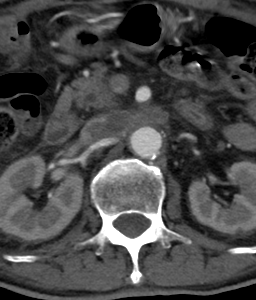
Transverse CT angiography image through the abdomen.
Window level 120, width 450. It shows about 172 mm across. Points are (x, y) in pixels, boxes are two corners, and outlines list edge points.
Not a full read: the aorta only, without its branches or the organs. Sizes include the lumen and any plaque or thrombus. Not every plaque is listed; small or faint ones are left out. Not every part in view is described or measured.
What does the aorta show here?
[{"segment": "abdominal aorta", "location": "(130, 125)-(166, 161)", "finding": "not aneurysmal, dissected or narrowed", "size": "24 x 24 mm", "contrast-filled lumen": "outline (147, 127) (159, 134) (160, 145) (156, 149) (156, 154) (153, 153) (149, 156) (146, 153) (145, 156) (142, 156) (132, 146) (131, 137) (139, 129), near 220 HU", "non-calcified plaque or thrombus": "outline (134, 150) (142, 157) (150, 156) (151, 160) (146, 161) (138, 158) (133, 153), on the posterior side; outline (162, 135) (165, 137) (166, 141) (165, 149) (162, 154) (157, 149) (161, 145) (160, 139), on the left side", "calcified plaque": "(153, 157), along the left posterior wall"}]